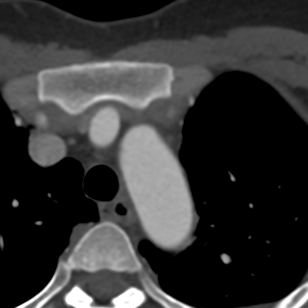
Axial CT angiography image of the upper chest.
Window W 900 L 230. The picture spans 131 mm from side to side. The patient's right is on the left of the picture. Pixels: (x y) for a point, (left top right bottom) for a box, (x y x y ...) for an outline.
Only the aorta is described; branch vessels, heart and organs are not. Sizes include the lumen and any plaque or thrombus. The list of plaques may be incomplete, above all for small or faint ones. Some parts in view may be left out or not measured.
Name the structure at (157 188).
Contrast-filled lumen of the aortic arch.
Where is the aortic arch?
(121 125 192 247).
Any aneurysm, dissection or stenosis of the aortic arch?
Unremarkable.
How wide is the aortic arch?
Cut lengthwise, about 24 mm wide.
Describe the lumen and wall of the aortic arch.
Contrast-filled lumen: near 370 HU.